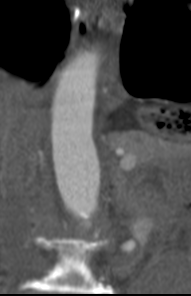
CT angiogram of the abdomen, coronal view.
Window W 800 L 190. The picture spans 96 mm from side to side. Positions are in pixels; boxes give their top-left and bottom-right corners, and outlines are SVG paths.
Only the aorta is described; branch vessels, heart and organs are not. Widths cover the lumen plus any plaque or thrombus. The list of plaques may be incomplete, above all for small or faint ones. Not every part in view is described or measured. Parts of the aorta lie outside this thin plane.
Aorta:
Aorta from the diaphragm to the abdominal part x1=52 y1=55 x2=98 y2=217: no aneurysm, dissection or stenosis, greatest width here about 21 mm.
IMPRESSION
No aneurysm, dissection or stenosis here.